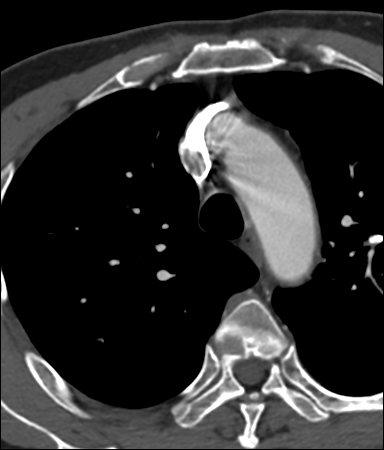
CT angiography of the upper chest, axial slice.
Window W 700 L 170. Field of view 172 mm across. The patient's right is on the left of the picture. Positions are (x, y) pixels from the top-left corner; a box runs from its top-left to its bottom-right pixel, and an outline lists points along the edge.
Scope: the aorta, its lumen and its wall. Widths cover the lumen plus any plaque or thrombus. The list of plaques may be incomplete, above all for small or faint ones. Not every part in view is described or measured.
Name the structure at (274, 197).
Lumen of the aortic arch.
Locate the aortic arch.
Outline (233, 117) (239, 117) (245, 125) (267, 135) (279, 147) (293, 165) (306, 190) (309, 204) (317, 213) (320, 224) (320, 252) (317, 264) (301, 282) (279, 282) (276, 279) (249, 210) (228, 179) (230, 169) (224, 157) (212, 148) (210, 128) (215, 123).
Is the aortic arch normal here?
Not aneurysmal, dissected or narrowed.
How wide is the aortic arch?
Cut lengthwise, about 27 mm wide.
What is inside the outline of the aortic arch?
Lumen: about 300 HU. Non-calcified wall material: outline (313, 212) (317, 213) (320, 224) (320, 252) (317, 264) (309, 275) (303, 281) (296, 282) (297, 278) (308, 271) (312, 260) (315, 242).